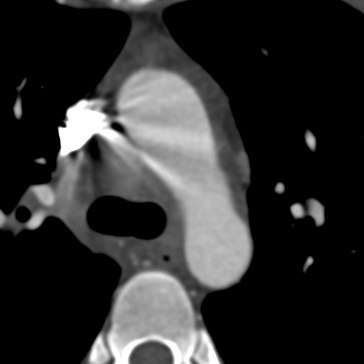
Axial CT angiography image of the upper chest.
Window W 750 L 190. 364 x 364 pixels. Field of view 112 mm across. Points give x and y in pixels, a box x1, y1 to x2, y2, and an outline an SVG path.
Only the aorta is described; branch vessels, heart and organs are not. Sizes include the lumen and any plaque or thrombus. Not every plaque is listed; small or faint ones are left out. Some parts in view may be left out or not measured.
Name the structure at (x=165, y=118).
Lumen of the aortic arch.
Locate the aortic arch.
Outline M140 70L177 74L195 90L204 107L215 140L217 166L225 178L234 212L247 226L249 237L247 264L225 286L203 284L189 270L185 222L179 201L172 189L129 151V131L122 125L118 96L122 85Z.
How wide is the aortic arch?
Seen along its length, about 24 mm in width.
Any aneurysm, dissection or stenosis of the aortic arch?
Normal.
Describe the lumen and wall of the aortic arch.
Lumen: about 340 HU.